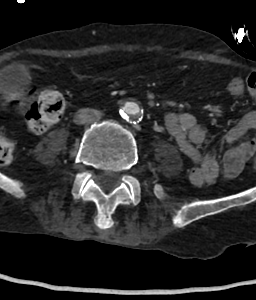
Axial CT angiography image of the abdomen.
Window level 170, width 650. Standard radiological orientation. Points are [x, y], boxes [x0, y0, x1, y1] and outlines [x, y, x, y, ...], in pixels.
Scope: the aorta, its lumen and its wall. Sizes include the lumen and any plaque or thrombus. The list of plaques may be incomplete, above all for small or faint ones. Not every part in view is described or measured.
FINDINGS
Abdominal aorta [118, 103, 143, 124]: narrowed lumen (stenosis). Patent lumen: outline [126, 103, 134, 103, 137, 106, 138, 111, 134, 113, 125, 112], on the anterior side, taking 30% of the vessel's area, near 300 HU. Non-calcified plaque or thrombus: [135, 118], on the left posterior side, about 60 HU. Calcified plaque: [124, 116], along the right posterior wall.
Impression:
Stenosis of the abdominal aorta. Calcified plaque.